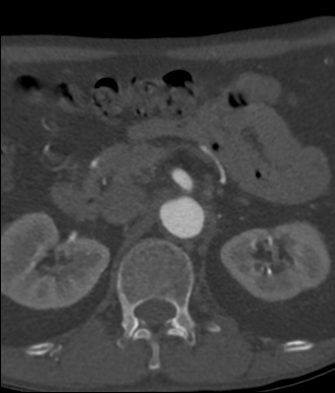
Transverse CT angiography image through the abdomen.
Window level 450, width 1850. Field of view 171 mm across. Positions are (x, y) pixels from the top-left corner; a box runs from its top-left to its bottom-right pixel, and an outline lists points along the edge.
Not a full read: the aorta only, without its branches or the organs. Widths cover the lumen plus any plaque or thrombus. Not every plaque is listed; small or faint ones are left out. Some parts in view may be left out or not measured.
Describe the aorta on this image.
Abdominal aorta outline (179, 197) (192, 198) (205, 211) (201, 231) (192, 237) (173, 235) (160, 219) (160, 207) (167, 200): single lumen, without aneurysm or stenosis, about 22 mm across. Contrast-filled lumen: about 780 HU.